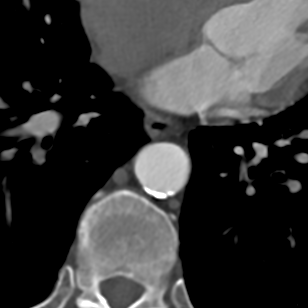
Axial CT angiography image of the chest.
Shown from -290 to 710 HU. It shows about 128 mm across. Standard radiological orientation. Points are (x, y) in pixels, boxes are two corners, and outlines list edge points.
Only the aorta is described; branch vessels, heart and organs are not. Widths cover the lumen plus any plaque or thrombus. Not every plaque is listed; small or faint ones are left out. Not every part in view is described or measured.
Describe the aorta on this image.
Descending thoracic aorta (134, 143)-(189, 199): not aneurysmal, dissected or narrowed, 24 x 23 mm. Calcified plaque: (158, 195), along the posterior wall.